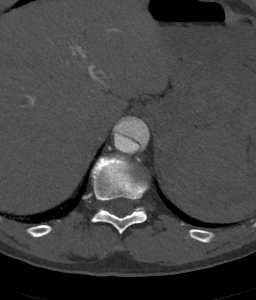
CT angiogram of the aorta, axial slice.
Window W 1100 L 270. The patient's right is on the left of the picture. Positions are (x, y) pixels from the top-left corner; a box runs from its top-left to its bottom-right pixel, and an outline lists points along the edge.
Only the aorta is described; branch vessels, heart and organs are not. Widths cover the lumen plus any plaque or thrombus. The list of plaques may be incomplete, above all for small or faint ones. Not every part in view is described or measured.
Findings:
Aorta (113, 116)-(149, 153): dissection. True lumen: outline (114, 133) (121, 133) (125, 137) (130, 137) (132, 140) (132, 146) (137, 145) (137, 150) (132, 153) (121, 151) (115, 146), along the right posterior wall, near 420 HU. False lumen: outline (127, 116) (136, 117) (143, 121) (148, 129) (148, 139) (143, 149) (140, 149) (141, 144) (137, 140) (127, 134) (113, 131) (119, 120), along the left anterior wall, about 330 HU.
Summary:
Dissection of the aorta.